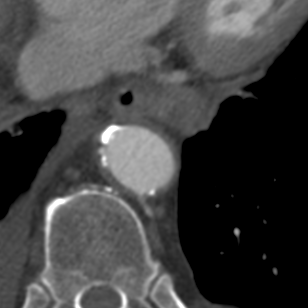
Axial CT angiography image of the aorta.
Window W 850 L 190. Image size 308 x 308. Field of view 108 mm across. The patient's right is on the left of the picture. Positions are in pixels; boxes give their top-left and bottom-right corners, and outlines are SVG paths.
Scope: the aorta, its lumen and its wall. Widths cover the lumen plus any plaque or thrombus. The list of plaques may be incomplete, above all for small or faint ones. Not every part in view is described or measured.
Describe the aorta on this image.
Aorta outline M121 122L139 124L159 133L172 144L179 158V170L175 180L163 192L135 194L108 178L98 166V134L106 126Z: not aneurysmal, dissected or narrowed, short axis about 23 mm (oblique cut). Lumen: outline M127 126L154 133L172 155V172L168 180L142 194L123 184L108 167V157L100 153V149L115 138V133Z. Non-calcified plaque or thrombus: (x=108, y=174), on the right posterior side; (x=176, y=167), on the left side. Calcified plaque: (x=104, y=158), along the right wall; (x=106, y=134), on the right anterior side; (x=151, y=192), on the left posterior side.